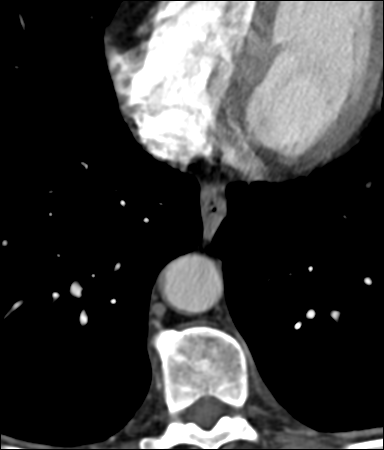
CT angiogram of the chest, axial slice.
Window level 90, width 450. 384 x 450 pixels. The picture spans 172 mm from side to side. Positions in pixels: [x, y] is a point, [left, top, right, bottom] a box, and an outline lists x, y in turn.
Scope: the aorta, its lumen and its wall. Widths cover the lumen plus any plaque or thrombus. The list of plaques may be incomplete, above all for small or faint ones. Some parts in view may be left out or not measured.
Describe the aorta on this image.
Descending thoracic aorta [161, 251, 224, 314]: not aneurysmal, dissected or narrowed, 29 x 29 mm. Contrast-filled lumen: outline [194, 255, 210, 261, 221, 281, 219, 294, 203, 311, 177, 308, 165, 294, 167, 267, 179, 258].